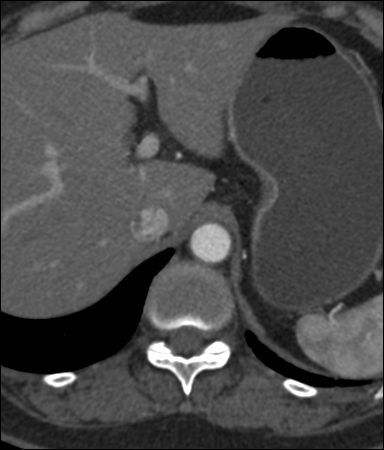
Transverse CT angiogram image through the aorta.
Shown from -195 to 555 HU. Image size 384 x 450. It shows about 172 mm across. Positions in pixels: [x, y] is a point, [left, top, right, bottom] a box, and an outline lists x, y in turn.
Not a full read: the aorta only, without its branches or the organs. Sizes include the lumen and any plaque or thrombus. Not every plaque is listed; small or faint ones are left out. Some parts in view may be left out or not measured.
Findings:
Aorta outline [205, 224, 217, 224, 228, 235, 228, 250, 219, 260, 205, 261, 192, 249, 194, 232]: not aneurysmal, dissected or narrowed, 17 x 16 mm.
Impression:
No aneurysm, dissection or stenosis here.